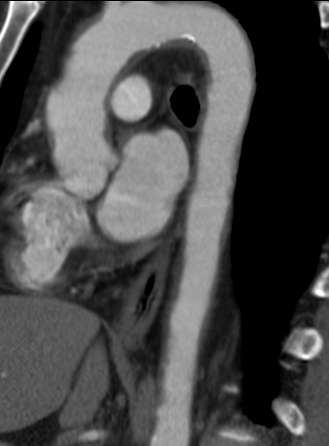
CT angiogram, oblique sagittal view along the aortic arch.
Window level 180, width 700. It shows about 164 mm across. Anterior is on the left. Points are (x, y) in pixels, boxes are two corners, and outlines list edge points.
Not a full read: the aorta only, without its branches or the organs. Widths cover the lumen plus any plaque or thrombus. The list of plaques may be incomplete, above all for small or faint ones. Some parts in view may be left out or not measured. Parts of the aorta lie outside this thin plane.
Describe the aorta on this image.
Aorta from the ascending part to the descending thoracic part (48, 1)-(254, 445): no aneurysm, dissection or stenosis, up to about 27 mm wide on this picture. Non-calcified wall material: (81, 29); (164, 360); (180, 267). Wall calcification: (191, 37).